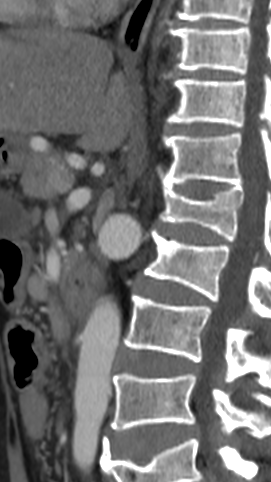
Sagittal CT angiogram reformat of the abdominal aorta.
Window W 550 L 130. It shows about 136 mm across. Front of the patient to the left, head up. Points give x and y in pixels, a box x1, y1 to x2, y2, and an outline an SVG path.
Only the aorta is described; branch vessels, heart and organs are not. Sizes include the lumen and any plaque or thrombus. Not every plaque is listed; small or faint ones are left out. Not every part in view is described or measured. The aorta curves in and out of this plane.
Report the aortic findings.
[{"segment": "abdominal aorta", "location": "x1=98 y1=214 x2=141 y2=258", "finding": "not aneurysmal, dissected or narrowed", "size": "greatest width here about 20 mm"},
{"segment": "abdominal aorta", "location": "x1=74 y1=301 x2=119 y2=431", "finding": "no aneurysm, dissection or stenosis", "size": "greatest width here about 18 mm"}]